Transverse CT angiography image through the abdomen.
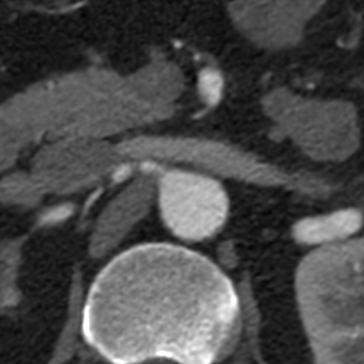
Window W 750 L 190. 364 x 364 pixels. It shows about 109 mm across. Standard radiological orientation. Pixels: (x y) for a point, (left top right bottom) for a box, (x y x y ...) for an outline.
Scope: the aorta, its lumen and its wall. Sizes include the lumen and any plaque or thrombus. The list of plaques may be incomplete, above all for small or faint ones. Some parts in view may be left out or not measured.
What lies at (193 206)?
Contrast-filled lumen of the abdominal aorta.
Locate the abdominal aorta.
(160 174 227 237).
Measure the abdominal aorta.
20 x 19 mm.
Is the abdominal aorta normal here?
Single lumen, without aneurysm or stenosis.
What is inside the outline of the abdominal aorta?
Contrast-filled lumen: about 340 HU.